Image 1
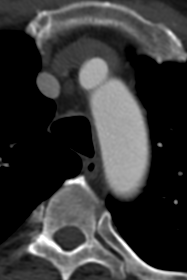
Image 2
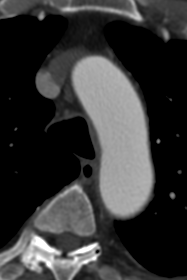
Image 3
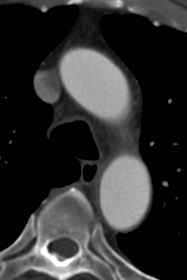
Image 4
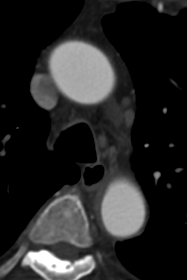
Axial CT angiography series of the aorta from top to bottom.
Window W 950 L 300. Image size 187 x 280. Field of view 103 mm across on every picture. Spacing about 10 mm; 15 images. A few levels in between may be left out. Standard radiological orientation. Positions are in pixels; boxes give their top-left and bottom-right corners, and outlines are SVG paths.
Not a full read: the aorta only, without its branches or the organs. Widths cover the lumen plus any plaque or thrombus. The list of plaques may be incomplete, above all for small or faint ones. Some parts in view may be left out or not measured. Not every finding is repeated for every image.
Image 2. Aortic arch x1=72 y1=56 x2=152 y2=215: single lumen, without aneurysm or stenosis, cut lengthwise, about 29 mm wide.
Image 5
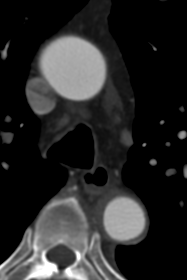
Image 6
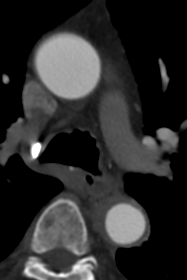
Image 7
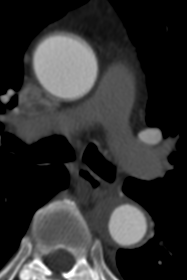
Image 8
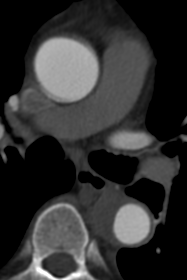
Image 5. Ascending aorta x1=39 y1=37 x2=104 y2=99: borderline in width, below aneurysm size; no dissection or stenosis, 38 x 33 mm. Descending aorta x1=98 y1=193 x2=144 y2=240: single lumen, without aneurysm or stenosis, measuring 28 by 24 mm. Non-calcified wall material: (x=103, y=205), on the right anterior side.
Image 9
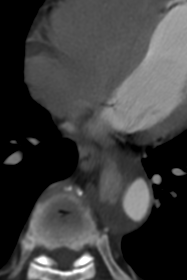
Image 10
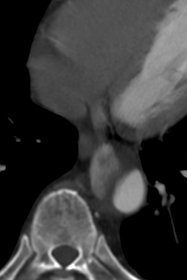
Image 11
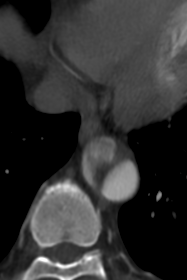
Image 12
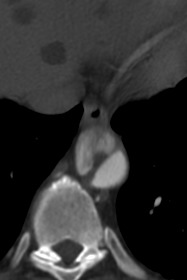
Image 11. Descending aorta x1=83 y1=138 x2=136 y2=199: dissection, with two lumens, short axis about 27 mm (oblique cut). True lumen: (x=121, y=183), along the left posterior wall. False lumen: (x=100, y=148), along the right anterior wall, about 190 HU. Non-calcified wall material: (x=103, y=168).
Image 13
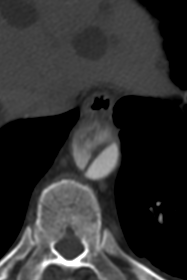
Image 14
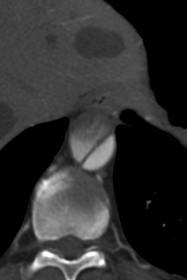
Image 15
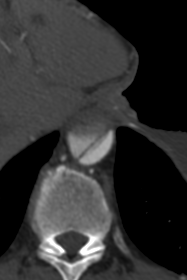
Image 15. Aorta x1=69 y1=114 x2=112 y2=163: dissected, with a true and a false lumen, 28 x 24 mm. True lumen: (x=96, y=152), along the left posterior wall. False lumen: (x=78, y=145), on the right posterior side, near 340 HU. Non-calcified wall material: (x=91, y=125), along the anterior wall.
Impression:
Dissection of the descending aorta, seen from images 9 to 15, widest on image 9 (short axis about 29 mm). Borderline calibre of the ascending aorta, seen from images 5 to 8. The ascending aorta is spared: Stanford type B. Non-calcified plaque or thrombus.